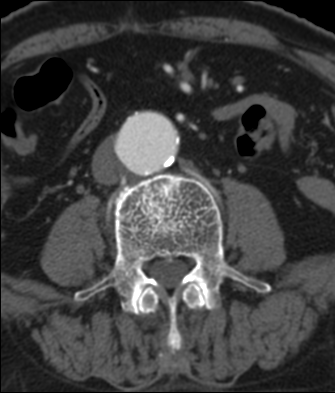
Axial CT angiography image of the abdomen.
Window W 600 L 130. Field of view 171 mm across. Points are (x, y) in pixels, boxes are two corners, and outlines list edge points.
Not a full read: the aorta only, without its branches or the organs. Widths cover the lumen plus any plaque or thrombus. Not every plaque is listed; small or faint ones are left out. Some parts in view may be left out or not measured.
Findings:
Abdominal aorta outline (135, 113) (161, 115) (171, 124) (178, 135) (178, 146) (172, 163) (168, 167) (148, 175) (131, 171) (119, 159) (115, 151) (118, 134) (127, 119): aneurysmal, about 32 mm across. Wall calcification: (146, 172), along the posterior wall; (168, 163), along the left posterior wall; (177, 140), on the left side.
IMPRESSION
Aneurysm of the abdominal aorta. Aortic wall calcification.